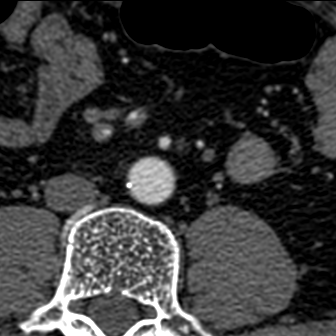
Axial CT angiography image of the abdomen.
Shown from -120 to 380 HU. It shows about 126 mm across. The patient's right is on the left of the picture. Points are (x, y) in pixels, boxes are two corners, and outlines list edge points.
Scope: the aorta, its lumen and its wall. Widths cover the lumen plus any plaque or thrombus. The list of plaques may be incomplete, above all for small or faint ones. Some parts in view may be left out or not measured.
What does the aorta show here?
Abdominal aorta: (130, 159)-(172, 202)
- finding: not aneurysmal, dissected or narrowed
- size: about 17 mm across
- lumen: about 240 HU